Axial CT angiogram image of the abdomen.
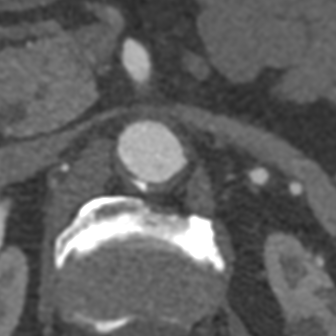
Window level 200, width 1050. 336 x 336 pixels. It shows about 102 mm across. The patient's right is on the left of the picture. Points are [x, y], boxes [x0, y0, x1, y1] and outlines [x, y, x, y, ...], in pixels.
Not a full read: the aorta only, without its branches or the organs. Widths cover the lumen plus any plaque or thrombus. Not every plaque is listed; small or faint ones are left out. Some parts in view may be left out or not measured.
FINDINGS
Abdominal aorta [115, 119, 186, 191]: no aneurysm, dissection or stenosis, diameter about 22 mm. Patent lumen: outline [145, 120, 159, 121, 182, 146, 184, 166, 163, 182, 149, 182, 150, 175, 144, 171, 129, 171, 125, 165, 128, 159, 117, 155, 119, 135, 130, 124]. Wall calcification: [142, 185], on the posterior side.
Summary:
No aneurysm, dissection or stenosis here. Atherosclerosis, with calcified plaque.